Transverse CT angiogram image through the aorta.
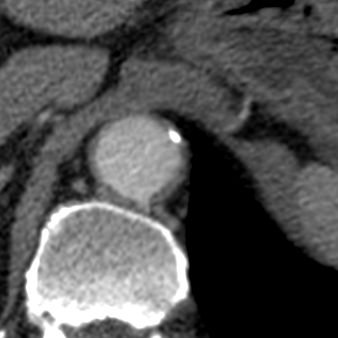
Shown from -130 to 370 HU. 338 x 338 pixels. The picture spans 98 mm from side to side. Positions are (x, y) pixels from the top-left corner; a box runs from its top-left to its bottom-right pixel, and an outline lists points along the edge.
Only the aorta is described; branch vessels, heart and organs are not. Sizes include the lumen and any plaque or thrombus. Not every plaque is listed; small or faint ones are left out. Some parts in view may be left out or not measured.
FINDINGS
Aorta (97, 113)-(188, 202): single lumen, without aneurysm or stenosis, measuring 27 by 26 mm. Patent lumen: outline (136, 118) (144, 118) (167, 132) (165, 144) (176, 143) (174, 153) (179, 158) (163, 185) (139, 200) (118, 193) (103, 180) (97, 167) (102, 136) (115, 123). Non-calcified plaque or thrombus: (162, 123), on the anterior side; (173, 183), along the left posterior wall. Calcified plaque: (175, 137), on the left anterior side.
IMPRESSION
No aneurysm, dissection or stenosis here. Atherosclerosis, with calcified plaque and non-calcified plaque or thrombus.